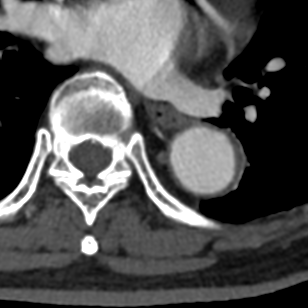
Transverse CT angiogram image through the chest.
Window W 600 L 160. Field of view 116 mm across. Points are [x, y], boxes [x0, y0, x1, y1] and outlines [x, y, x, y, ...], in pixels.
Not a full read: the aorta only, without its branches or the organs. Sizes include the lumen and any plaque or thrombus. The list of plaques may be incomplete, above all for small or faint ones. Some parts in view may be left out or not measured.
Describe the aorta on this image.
[{"segment": "descending thoracic aorta", "location": "outline [203, 127, 226, 132, 239, 149, 237, 174, 226, 186, 213, 192, 196, 192, 189, 188, 176, 174, 171, 161, 172, 144, 190, 129]", "finding": "not aneurysmal, dissected or narrowed", "size": "26 x 25 mm", "non-calcified plaque or thrombus": "outline [228, 136, 239, 149, 237, 172, 233, 170, 235, 160, 226, 138], along the left wall"}]